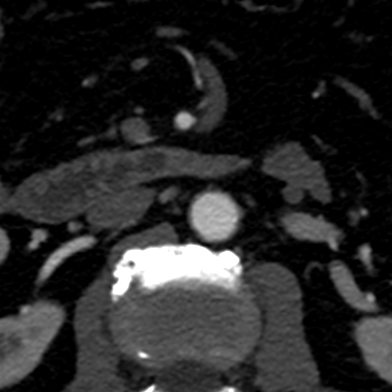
CT angiogram of the abdomen, axial slice.
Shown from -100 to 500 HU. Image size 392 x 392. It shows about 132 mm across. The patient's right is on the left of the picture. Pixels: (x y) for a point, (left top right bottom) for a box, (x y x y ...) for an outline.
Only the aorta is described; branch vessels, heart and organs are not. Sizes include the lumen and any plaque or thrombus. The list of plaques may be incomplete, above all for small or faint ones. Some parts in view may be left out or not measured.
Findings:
Abdominal aorta (188 191 241 243): not aneurysmal, dissected or narrowed, 18 x 18 mm. Patent lumen: (214 216), near 310 HU.
Conclusion:
No aneurysm, dissection or stenosis here.